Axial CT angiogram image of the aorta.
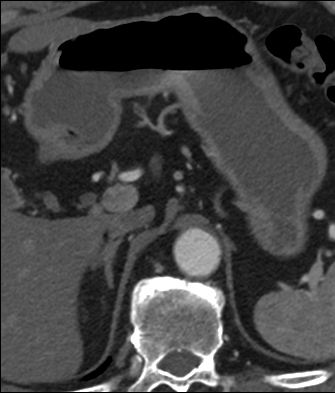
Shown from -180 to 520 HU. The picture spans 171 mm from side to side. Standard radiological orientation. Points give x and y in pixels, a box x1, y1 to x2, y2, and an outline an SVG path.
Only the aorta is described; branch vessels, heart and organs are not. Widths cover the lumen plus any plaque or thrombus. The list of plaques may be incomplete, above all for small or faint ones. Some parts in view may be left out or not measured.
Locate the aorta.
x1=176 y1=229 x2=218 y2=274.
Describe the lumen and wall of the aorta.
Contrast-filled lumen: near 280 HU.
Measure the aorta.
Diameter about 23 mm.
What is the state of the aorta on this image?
Single lumen, without aneurysm or stenosis.